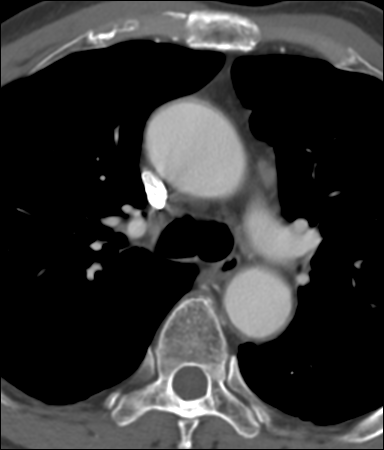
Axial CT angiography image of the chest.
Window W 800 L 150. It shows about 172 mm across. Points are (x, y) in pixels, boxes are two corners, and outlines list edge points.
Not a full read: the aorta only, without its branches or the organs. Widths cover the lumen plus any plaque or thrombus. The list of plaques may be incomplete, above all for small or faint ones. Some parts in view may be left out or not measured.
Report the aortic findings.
Ascending aorta (147, 102)-(243, 195): borderline calibre; not dissected or narrowed, short axis about 37 mm (oblique cut). Patent lumen: near 300 HU.
Descending thoracic aorta (225, 269)-(290, 336): no aneurysm, dissection or stenosis, about 30 mm across.